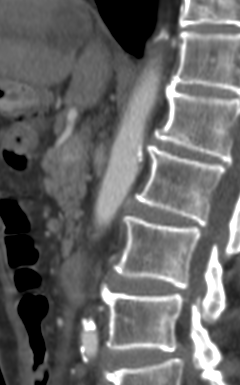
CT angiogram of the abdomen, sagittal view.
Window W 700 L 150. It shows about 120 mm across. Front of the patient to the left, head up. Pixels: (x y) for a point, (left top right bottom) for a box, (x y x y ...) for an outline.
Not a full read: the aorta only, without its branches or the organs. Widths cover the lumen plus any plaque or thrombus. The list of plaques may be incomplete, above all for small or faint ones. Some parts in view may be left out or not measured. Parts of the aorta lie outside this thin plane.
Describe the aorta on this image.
Aorta from the diaphragm to the abdominal part outline (160 32 166 32 161 41 166 67 161 69 158 102 142 139 140 170 112 217 99 221 97 202 116 140 113 132 128 110 140 67): no aneurysm, dissection or stenosis, only partly in this plane. Patent lumen: (121 172), near 270 HU. Non-calcified plaque or thrombus: (116 133); (148 118); outline (153 42 161 42 161 51 165 53 160 80 155 69 152 67 143 72 141 67). Wall calcification: (139 153).